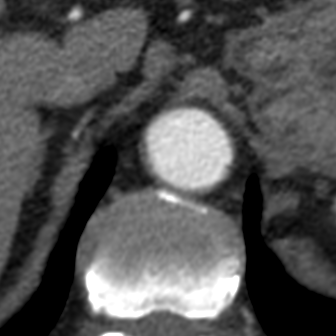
CT angiography of the aorta, axial slice.
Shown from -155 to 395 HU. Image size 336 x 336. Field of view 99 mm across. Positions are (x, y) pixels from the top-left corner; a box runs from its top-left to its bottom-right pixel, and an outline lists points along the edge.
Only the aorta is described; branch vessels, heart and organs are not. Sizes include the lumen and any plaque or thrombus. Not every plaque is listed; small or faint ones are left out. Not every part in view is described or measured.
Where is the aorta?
(141, 109)-(231, 188).
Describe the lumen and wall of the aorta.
Contrast-filled lumen: near 300 HU. Non-calcified plaque or thrombus: (145, 156), on the right side, about 60 HU.
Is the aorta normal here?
No aneurysm, dissection or stenosis.
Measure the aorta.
Diameter about 25 mm.